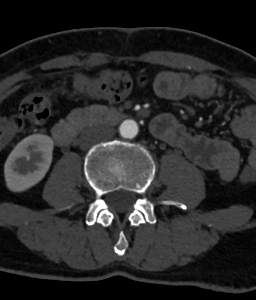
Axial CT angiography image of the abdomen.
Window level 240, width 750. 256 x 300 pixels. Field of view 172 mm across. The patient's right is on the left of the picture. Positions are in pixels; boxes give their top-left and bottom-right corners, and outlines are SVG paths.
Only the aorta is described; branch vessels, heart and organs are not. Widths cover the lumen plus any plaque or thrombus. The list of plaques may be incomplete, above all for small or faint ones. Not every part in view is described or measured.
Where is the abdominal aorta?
Outline M125 121H133L135 123L136 132L132 136H124L121 133V125Z.
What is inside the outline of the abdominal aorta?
Lumen: near 380 HU.
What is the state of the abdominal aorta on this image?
Not aneurysmal, dissected or narrowed.
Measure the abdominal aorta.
Diameter about 11 mm.